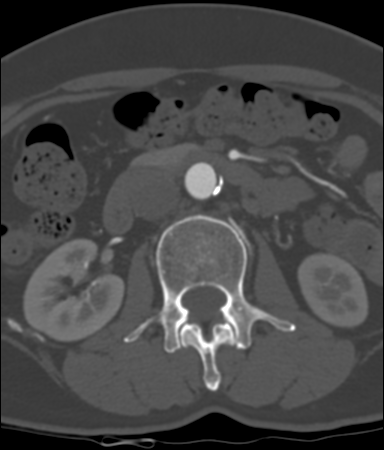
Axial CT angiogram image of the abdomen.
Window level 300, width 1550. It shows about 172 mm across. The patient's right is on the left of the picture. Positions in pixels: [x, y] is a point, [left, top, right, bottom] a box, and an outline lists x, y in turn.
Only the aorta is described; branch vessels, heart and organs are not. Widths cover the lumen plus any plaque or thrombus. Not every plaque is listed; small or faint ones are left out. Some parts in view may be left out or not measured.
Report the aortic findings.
Abdominal aorta: outline [197, 162, 206, 162, 222, 177, 222, 184, 215, 195, 196, 198, 186, 189, 186, 171]
- finding: no aneurysm, dissection or stenosis
- size: about 16 mm across
- contrast-filled lumen: about 620 HU
- wall calcification: [217, 190], on the left posterior side